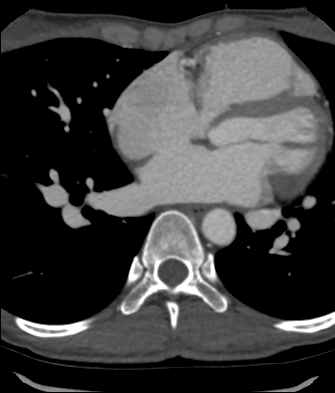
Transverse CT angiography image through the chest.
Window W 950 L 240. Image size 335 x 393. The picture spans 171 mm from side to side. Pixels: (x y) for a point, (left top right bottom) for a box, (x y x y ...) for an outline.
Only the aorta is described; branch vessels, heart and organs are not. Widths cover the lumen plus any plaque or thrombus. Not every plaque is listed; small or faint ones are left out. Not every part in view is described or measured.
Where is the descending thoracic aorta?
(202 208 233 243).
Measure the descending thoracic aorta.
19 x 16 mm.
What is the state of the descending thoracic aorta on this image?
Unremarkable.
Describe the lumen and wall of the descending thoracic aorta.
Lumen: near 390 HU.